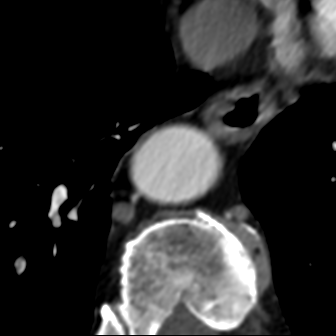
Transverse CT angiogram image through the chest.
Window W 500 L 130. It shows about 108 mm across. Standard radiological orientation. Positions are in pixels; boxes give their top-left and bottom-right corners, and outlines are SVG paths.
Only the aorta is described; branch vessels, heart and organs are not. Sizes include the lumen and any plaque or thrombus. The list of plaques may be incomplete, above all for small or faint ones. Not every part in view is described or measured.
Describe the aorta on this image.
Descending thoracic aorta x1=132 y1=126 x2=220 y2=202: no aneurysm, dissection or stenosis, about 25 mm wide, cut at a slant.